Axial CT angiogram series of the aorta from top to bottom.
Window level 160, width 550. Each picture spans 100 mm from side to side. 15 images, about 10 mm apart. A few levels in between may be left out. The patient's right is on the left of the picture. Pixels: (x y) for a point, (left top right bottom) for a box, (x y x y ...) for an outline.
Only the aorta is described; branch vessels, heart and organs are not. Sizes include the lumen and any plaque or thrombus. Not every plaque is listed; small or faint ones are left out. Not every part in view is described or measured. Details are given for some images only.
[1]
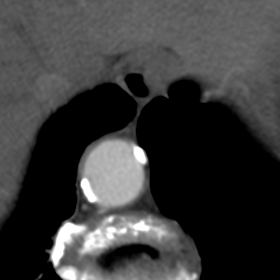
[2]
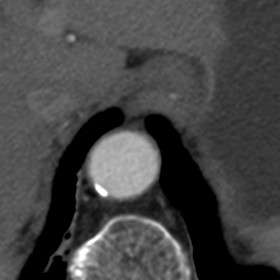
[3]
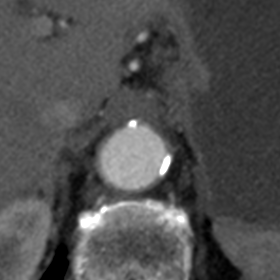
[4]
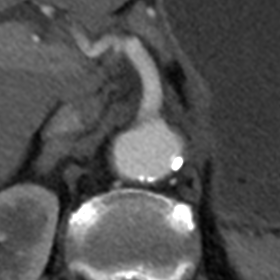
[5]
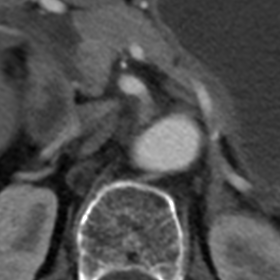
Image 4. Aorta outline (145 125 162 125 176 139 181 155 181 165 177 169 166 171 155 180 132 178 117 165 120 139 127 132): single lumen, without aneurysm or stenosis, short axis about 20 mm (oblique cut). Wall calcification: (150 179), along the posterior wall; (178 163), along the left wall.
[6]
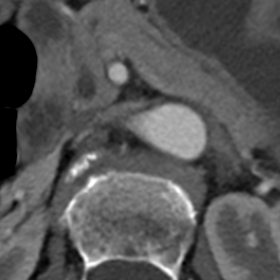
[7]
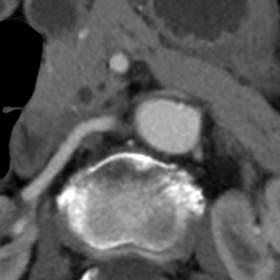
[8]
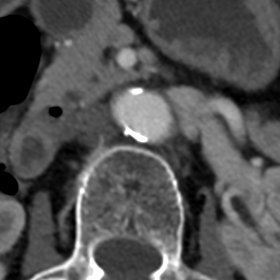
Image 6. Abdominal aorta outline (160 106 183 106 202 124 204 142 196 154 179 156 150 138 145 118): no aneurysm, dissection or stenosis, short axis about 16 mm (oblique cut).
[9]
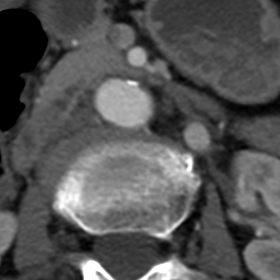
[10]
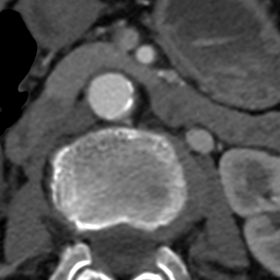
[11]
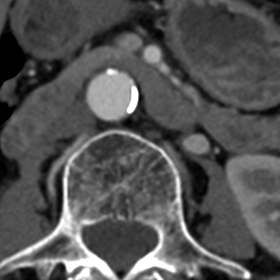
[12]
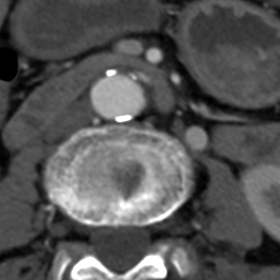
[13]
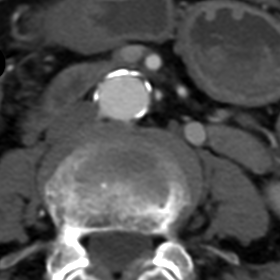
Image 9. Abdominal aorta outline (109 80 134 82 149 97 149 115 140 124 119 124 100 111 98 89): single lumen, without aneurysm or stenosis, about 16 mm wide, cut at a slant. Wall calcification: (131 83), along the anterior wall.
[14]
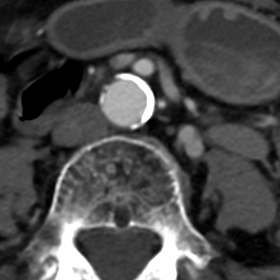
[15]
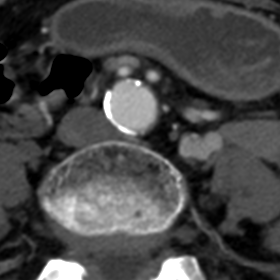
Image 14. Abdominal aorta outline (117 74 134 74 153 91 151 114 138 126 119 124 102 109 103 90): not aneurysmal, dissected or narrowed, diameter about 19 mm. Contrast-filled lumen: (125 102). Wall calcification: (146 116), on the left side.
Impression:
No aneurysm, dissection or stenosis on these images. Atherosclerosis, with calcified and non-calcified wall material.